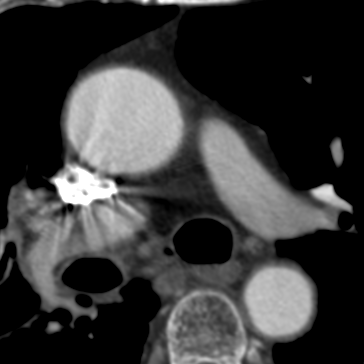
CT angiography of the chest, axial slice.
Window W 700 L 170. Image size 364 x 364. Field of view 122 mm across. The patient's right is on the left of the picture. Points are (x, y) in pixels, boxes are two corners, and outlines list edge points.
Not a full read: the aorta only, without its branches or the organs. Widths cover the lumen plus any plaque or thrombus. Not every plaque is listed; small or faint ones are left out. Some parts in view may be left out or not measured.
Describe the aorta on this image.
Ascending aorta: outline (116, 67) (136, 69) (156, 79) (173, 96) (181, 116) (181, 139) (175, 149) (162, 162) (146, 170) (99, 170) (80, 155) (66, 131) (68, 106) (74, 90) (91, 75)
- finding: borderline in width, below aneurysm size; no dissection or stenosis
- size: measuring 39 by 36 mm
- lumen: about 340 HU
Descending thoracic aorta: outline (264, 268) (288, 268) (306, 280) (310, 288) (310, 313) (298, 331) (268, 335) (251, 320) (245, 304) (245, 289)
- finding: single lumen, without aneurysm or stenosis
- size: 24 x 22 mm
- lumen: near 320 HU